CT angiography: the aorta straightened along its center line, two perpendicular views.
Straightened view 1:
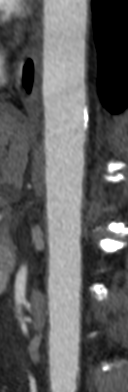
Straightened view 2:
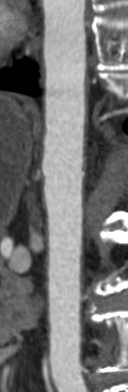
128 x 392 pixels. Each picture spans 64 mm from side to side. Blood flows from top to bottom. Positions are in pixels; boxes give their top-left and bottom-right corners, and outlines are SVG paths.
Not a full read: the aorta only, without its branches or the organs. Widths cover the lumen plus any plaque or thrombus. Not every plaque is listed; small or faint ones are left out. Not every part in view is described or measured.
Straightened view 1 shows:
Aorta from the descending thoracic part to the abdominal part outline M41 0H86L83 82L88 117L83 142L84 163L78 242L80 289L75 391H54L50 379L48 307L50 248L45 179V108L42 94L44 14Z: not aneurysmal, dissected or narrowed, greatest width here about 22 mm. Wall calcification: (x=86, y=117).
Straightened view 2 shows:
Aorta from the descending thoracic part to the abdominal part outline M41 0H87L83 9L85 109L78 304V356L83 380L72 391L58 390L50 365L49 217L42 171L47 132L46 25Z: single lumen, without aneurysm or stenosis, greatest width here about 20 mm.
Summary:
No aneurysm, dissection or stenosis here. Atherosclerosis, with calcified plaque.